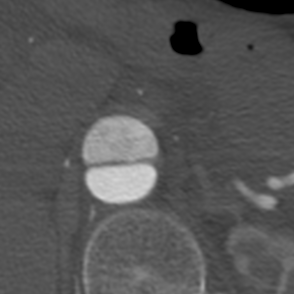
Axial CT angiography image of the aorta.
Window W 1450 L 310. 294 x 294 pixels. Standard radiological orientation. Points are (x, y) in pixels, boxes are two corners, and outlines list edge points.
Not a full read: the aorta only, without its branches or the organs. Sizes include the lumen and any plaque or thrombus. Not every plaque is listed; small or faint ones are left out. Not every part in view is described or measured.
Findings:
Aorta (82, 116)-(157, 203): dissection, with two lumens. True lumen: outline (140, 162) (150, 162) (157, 179) (150, 192) (139, 200) (104, 203) (93, 196) (85, 184) (85, 172) (90, 167), along the posterior wall. False lumen: outline (106, 116) (138, 118) (155, 135) (157, 154) (139, 163) (86, 163) (82, 158) (82, 142) (92, 125), on the anterior side, about 470 HU.
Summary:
Dissection of the aorta.